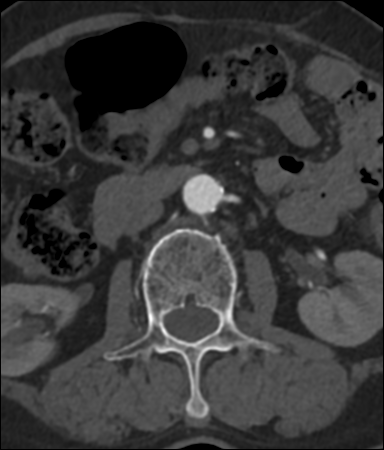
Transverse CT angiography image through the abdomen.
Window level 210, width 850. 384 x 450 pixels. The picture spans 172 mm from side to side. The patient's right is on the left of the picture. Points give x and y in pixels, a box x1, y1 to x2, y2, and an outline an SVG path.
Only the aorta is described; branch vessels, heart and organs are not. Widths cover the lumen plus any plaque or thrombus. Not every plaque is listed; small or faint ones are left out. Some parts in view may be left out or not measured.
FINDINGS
Abdominal aorta x1=183 y1=176 x2=222 y2=212: single lumen, without aneurysm or stenosis, about 17 mm across. Calcified plaque: (x=221, y=190), along the left wall.
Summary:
No aneurysm, dissection or stenosis here. Atherosclerosis, with aortic wall calcification.